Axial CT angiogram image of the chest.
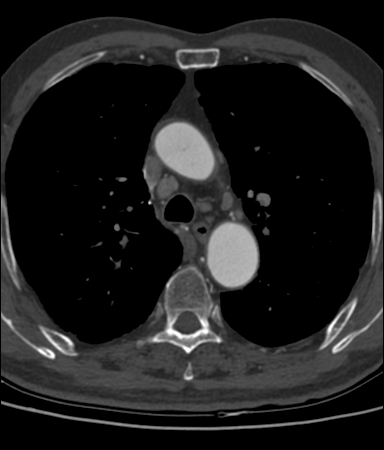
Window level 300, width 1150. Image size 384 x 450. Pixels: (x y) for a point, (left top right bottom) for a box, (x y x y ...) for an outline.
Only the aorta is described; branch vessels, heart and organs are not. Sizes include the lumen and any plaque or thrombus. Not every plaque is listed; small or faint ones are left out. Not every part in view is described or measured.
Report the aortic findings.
Ascending aorta (156 123 212 177): not aneurysmal, dissected or narrowed.
Descending thoracic aorta (207 219 255 285): aneurysm.